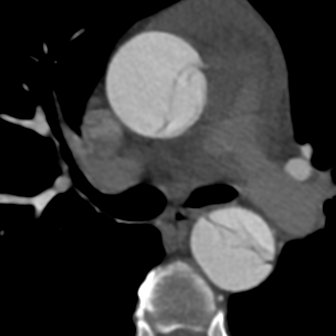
Transverse CT angiogram image through the chest.
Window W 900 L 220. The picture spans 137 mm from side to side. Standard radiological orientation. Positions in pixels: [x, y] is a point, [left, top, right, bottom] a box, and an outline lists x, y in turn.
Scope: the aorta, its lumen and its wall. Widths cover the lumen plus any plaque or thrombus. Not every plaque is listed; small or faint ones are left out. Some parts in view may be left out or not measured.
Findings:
Ascending aorta outline [143, 33, 166, 33, 182, 39, 197, 54, 197, 67, 204, 77, 204, 101, 199, 114, 181, 132, 174, 135, 144, 135, 136, 132, 115, 112, 108, 97, 107, 77, 113, 58, 126, 43]: dissection, measuring 43 by 40 mm. True lumen: outline [195, 56, 196, 68, 204, 77, 204, 101, 199, 114, 177, 134, 154, 135, 163, 124, 157, 111, 167, 111, 167, 103, 159, 99, 167, 96, 167, 86, 177, 76, 177, 71], on the left posterior side. False lumen: [143, 68], along the right anterior wall, near 400 HU.
Descending aorta outline [222, 208, 243, 208, 254, 213, 265, 222, 273, 238, 273, 256, 268, 273, 258, 283, 241, 290, 227, 290, 217, 285, 198, 263, 192, 250, 195, 225, 202, 217]: dissected, with a true and a false lumen, 35 x 32 mm. True lumen: outline [222, 208, 243, 208, 260, 217, 271, 231, 273, 256, 267, 258, 257, 255, 253, 245, 250, 246, 253, 252, 246, 252, 241, 238, 233, 230, 225, 226, 214, 226, 209, 215], along the left anterior wall. False lumen: outline [200, 222, 233, 231, 240, 238, 246, 253, 260, 256, 264, 259, 264, 264, 270, 265, 268, 273, 258, 283, 241, 290, 227, 290, 217, 285, 193, 254, 192, 233, 195, 225], along the right posterior wall, about 380 HU.
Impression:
Dissection of the ascending aorta and descending aorta. The ascending aorta is involved: Stanford type A.